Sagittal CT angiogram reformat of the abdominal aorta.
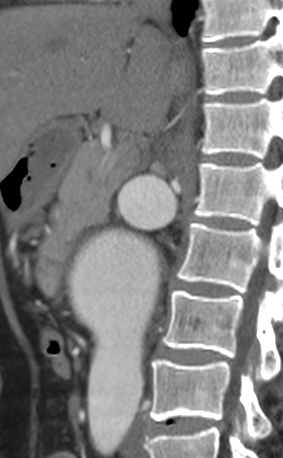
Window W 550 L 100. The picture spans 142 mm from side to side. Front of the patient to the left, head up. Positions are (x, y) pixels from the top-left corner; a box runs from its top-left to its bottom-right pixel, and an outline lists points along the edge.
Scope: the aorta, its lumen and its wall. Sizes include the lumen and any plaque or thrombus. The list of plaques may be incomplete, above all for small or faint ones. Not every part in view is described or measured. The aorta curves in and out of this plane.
FINDINGS
Abdominal aorta (118, 174)-(176, 228): mild dilatation, up to about 26 mm wide on this picture.
Abdominal aorta (66, 226)-(164, 438): aneurysmal, cut off-center by this plane.
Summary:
Mild dilatation of the abdominal aorta. Aneurysm of the abdominal aorta.